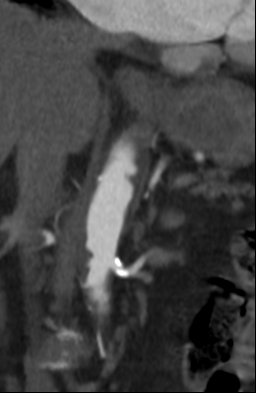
CT angiogram of the abdomen, coronal view.
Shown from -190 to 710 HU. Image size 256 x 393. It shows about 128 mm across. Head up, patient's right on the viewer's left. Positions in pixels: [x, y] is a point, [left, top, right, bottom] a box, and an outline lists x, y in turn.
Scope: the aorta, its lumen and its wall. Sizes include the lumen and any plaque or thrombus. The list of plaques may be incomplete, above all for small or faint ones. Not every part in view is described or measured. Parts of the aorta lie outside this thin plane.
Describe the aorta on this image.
Abdominal aorta: outline [117, 143, 129, 143, 136, 166, 128, 178, 132, 196, 118, 236, 122, 239, 116, 245, 122, 272, 106, 279, 110, 309, 87, 309, 78, 250, 86, 247, 82, 243, 98, 184, 95, 176, 102, 174]
- finding: single lumen, without aneurysm or stenosis
- size: greatest width here about 19 mm
- non-calcified plaque or thrombus: [84, 256], about 50 HU
- wall calcification: [117, 261]